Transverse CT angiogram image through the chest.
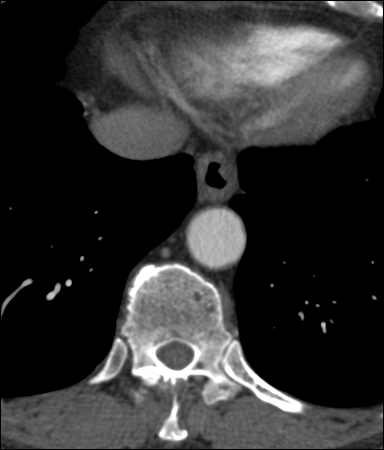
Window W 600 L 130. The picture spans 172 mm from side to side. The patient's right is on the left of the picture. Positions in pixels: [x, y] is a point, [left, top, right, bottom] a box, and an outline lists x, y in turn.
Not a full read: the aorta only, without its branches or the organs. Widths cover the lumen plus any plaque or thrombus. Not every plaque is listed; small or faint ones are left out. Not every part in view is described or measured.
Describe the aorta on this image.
Descending aorta [188, 209, 243, 266]: single lumen, without aneurysm or stenosis, 26 x 25 mm.